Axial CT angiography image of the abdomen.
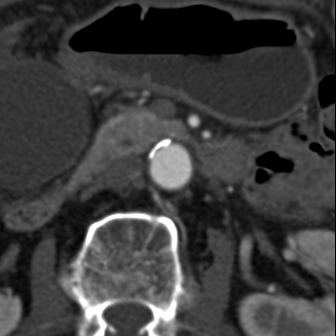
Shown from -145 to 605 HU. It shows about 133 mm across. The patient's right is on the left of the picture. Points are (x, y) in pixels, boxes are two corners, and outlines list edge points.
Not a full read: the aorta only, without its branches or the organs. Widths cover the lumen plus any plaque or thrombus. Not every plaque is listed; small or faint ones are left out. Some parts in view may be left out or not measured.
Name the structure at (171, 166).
Patent lumen of the abdominal aorta.
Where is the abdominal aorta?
(150, 138)-(190, 188).
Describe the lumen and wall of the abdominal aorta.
Patent lumen: near 370 HU. Calcified plaque: (165, 142), along the right anterior wall.
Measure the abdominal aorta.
About 16 mm wide, cut at a slant.
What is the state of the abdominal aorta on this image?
No aneurysm, dissection or stenosis.